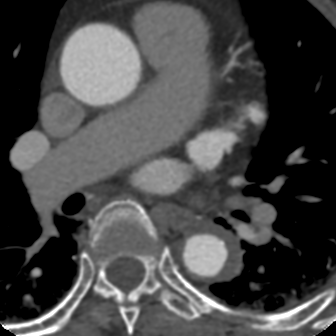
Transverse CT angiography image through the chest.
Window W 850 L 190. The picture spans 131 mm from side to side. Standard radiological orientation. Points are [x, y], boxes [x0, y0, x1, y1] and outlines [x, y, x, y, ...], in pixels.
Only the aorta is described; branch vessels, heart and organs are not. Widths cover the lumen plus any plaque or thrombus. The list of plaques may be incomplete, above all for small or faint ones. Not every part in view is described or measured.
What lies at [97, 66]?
Patent lumen of the ascending aorta.
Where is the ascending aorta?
[61, 28, 135, 102].
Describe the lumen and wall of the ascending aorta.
Patent lumen: near 370 HU.
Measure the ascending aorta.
About 30 mm across.
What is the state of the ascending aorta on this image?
Not aneurysmal, dissected or narrowed.
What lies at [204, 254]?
Patent lumen of the descending aorta.
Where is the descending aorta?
[180, 225, 239, 281].
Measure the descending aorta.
Diameter about 23 mm.
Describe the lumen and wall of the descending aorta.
Patent lumen: [204, 254], near 390 HU. Non-calcified wall material: outline [204, 225, 226, 230, 239, 248, 236, 268, 218, 281, 207, 281, 206, 278, 213, 277, 223, 267, 228, 251, 224, 241, 214, 234, 191, 233], along the left wall.
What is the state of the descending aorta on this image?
Not aneurysmal, dissected or narrowed.